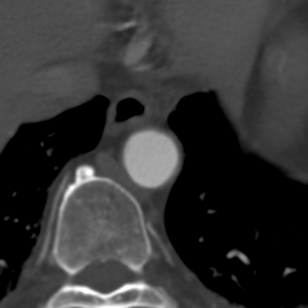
CT angiogram of the aorta, axial slice.
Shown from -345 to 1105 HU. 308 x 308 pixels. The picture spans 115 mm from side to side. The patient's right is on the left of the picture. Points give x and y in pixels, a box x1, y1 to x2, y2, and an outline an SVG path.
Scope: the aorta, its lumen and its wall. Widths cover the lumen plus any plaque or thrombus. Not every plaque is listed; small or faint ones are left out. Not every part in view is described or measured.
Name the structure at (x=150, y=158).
Lumen of the aorta.
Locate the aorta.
Outline M142 130L166 133L175 142L179 154L173 175L155 188L138 186L129 177L122 162L127 139Z.
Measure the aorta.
Diameter about 22 mm.
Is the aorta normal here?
No aneurysm, dissection or stenosis.
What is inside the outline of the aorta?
Lumen: near 590 HU.